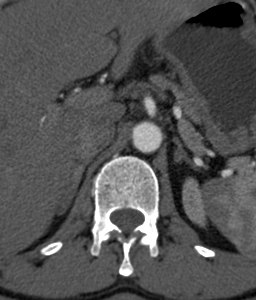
Transverse CT angiography image through the aorta.
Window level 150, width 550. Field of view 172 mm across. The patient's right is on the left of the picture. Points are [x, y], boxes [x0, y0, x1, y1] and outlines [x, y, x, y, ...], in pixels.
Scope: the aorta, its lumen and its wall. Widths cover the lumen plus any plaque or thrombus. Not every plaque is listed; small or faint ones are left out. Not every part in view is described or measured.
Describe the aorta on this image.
[{"segment": "aorta", "location": "outline [140, 124, 152, 124, 159, 129, 161, 139, 158, 146, 153, 150, 142, 151, 134, 144, 133, 129]", "finding": "single lumen, without aneurysm or stenosis", "size": "about 19 mm across"}]